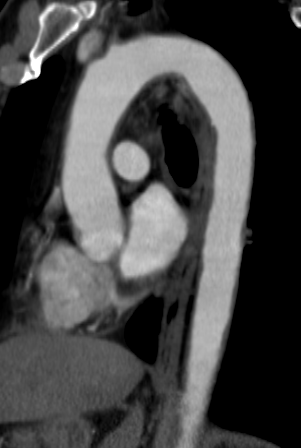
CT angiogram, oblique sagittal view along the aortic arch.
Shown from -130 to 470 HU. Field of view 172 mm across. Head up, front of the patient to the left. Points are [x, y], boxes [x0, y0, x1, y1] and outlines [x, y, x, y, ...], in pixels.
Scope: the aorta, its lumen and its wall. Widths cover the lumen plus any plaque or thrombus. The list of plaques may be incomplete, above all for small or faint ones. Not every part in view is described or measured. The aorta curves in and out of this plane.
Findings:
Aorta from the ascending part to the descending thoracic part [63, 36, 253, 447]: not aneurysmal, dissected or narrowed, up to about 30 mm wide on this picture. Non-calcified plaque or thrombus: outline [226, 327, 228, 328, 228, 333, 224, 339, 225, 342, 221, 346, 223, 332], near 50 HU.
Conclusion:
No aneurysm, dissection or stenosis here. Atherosclerosis, with non-calcified plaque or thrombus.